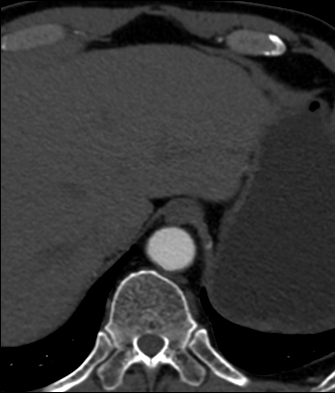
CT angiogram of the aorta, axial slice.
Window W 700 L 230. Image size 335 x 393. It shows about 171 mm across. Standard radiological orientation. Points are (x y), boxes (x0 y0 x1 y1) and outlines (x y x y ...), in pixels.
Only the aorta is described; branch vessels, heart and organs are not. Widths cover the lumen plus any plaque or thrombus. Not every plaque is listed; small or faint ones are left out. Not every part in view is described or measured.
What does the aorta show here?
[{"segment": "aorta", "location": "(148 228 194 270)", "finding": "not aneurysmal, dissected or narrowed", "size": "diameter about 23 mm"}]